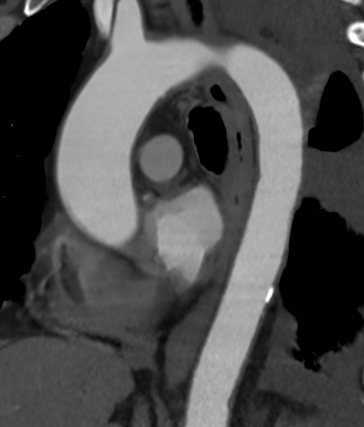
Oblique sagittal (candy-cane) CT angiography reformat of the thoracic aorta.
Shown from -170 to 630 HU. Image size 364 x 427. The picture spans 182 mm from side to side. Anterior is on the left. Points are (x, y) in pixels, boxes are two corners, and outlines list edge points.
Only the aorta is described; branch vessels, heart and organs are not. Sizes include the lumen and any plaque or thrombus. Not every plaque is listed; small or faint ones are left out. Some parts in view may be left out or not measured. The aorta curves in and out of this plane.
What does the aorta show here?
Aorta from the ascending part to the diaphragm: outline (141, 33) (151, 40) (194, 38) (216, 49) (234, 43) (260, 48) (289, 75) (300, 100) (301, 182) (272, 296) (229, 398) (226, 426) (184, 423) (194, 370) (259, 179) (258, 131) (240, 88) (217, 65) (154, 103) (131, 149) (135, 197) (60, 197) (57, 185) (58, 144) (71, 105) (110, 46)
- finding: borderline in width in the ascending part, below aneurysm size; no dissection or stenosis
- size: up to about 37 mm wide on this picture
- calcified plaque: (270, 293)